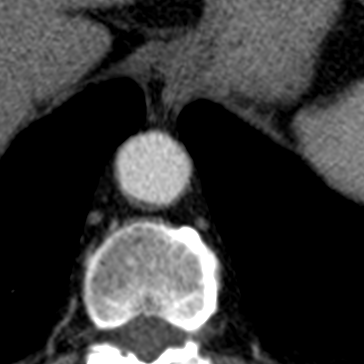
CT angiography of the aorta, axial slice.
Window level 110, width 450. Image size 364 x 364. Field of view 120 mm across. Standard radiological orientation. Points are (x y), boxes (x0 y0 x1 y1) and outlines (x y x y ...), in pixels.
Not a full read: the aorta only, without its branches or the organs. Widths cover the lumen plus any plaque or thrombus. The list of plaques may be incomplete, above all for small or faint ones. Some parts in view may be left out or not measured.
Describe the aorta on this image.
Aorta outline (149 134 166 136 187 159 183 194 164 209 135 207 121 194 119 187 121 152 134 139): single lumen, without aneurysm or stenosis, measuring 26 by 23 mm. Patent lumen: about 220 HU. Non-calcified plaque or thrombus: (140 203), along the posterior wall, near 40 HU.